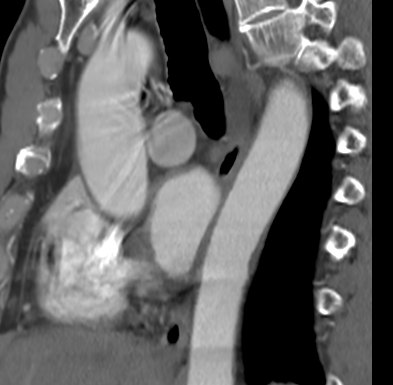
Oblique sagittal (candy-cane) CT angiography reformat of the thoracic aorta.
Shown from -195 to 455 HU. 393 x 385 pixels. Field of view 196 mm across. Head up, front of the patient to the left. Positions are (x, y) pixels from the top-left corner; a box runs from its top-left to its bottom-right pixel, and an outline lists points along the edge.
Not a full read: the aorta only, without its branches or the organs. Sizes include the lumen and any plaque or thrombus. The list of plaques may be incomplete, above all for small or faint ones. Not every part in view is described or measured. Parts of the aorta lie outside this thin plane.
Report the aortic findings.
Aorta from the ascending part to the arch (78, 32)-(151, 214): single lumen, without aneurysm or stenosis, greatest width here about 32 mm.
Aorta from the descending thoracic part to the diaphragm outline (287, 83) (303, 100) (306, 129) (294, 170) (267, 220) (260, 246) (252, 255) (249, 279) (242, 289) (241, 300) (236, 303) (229, 360) (231, 384) (188, 384) (197, 310) (195, 290) (201, 278) (202, 255) (211, 245) (215, 225) (232, 185) (257, 141) (273, 93): single lumen, without aneurysm or stenosis, greatest width here about 24 mm. Non-calcified wall material: (249, 264), near 40 HU.